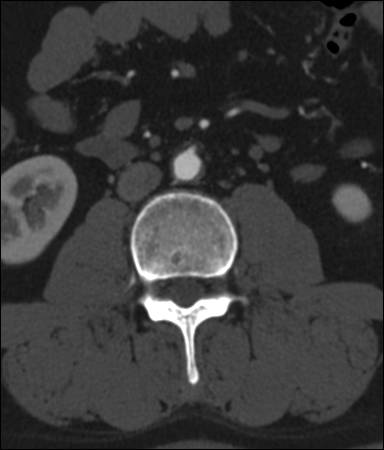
Axial CT angiography image of the abdomen.
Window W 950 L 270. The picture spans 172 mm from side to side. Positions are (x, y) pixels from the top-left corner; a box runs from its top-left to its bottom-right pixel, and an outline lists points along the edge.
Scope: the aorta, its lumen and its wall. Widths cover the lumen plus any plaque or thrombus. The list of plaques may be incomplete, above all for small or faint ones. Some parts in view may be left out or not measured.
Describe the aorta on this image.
[{"segment": "abdominal aorta", "location": "(174, 152)-(200, 179)", "finding": "no aneurysm, dissection or stenosis", "size": "measuring 13 by 12 mm", "lumen": "near 450 HU"}]